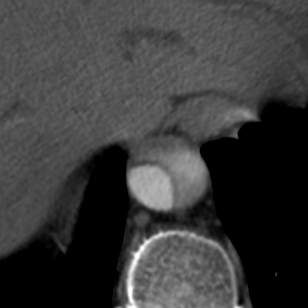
CT angiogram of the aorta, axial slice.
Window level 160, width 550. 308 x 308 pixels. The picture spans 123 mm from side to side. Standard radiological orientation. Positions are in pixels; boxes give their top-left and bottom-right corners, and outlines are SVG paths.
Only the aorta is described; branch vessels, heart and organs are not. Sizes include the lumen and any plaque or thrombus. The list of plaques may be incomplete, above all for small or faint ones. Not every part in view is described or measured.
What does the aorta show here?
Aorta outline M158 135H171L187 142L204 161V191L190 203L172 210H158L143 203L132 193L127 179V166L134 151L143 142Z: dissected, with a true and a false lumen, measuring 32 by 30 mm. True lumen: (x=151, y=186), on the right posterior side. False lumen: outline M176 139L199 154L205 169L204 191L181 207H178V184L174 174L160 161L139 159L141 145L146 149L165 148Z, along the left wall, about 180 HU. Non-calcified wall material: outline M136 149L139 162L143 159L160 162L173 174L177 184V208L170 207L173 189L169 174L163 168L143 166L127 171Z, on the right side; outline M158 135L176 138L165 147L146 148L144 142Z, on the anterior side.